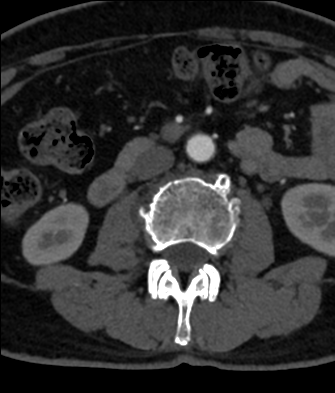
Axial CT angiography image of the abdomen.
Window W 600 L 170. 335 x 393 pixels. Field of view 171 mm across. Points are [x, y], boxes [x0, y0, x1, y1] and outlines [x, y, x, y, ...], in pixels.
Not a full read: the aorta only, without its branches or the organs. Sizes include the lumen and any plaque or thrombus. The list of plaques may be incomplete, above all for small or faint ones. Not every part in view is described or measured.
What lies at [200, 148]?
Lumen of the abdominal aorta.
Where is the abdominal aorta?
[189, 136, 213, 159].
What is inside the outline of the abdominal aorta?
Lumen: about 280 HU.
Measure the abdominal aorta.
Diameter about 13 mm.
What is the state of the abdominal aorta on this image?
Single lumen, without aneurysm or stenosis.